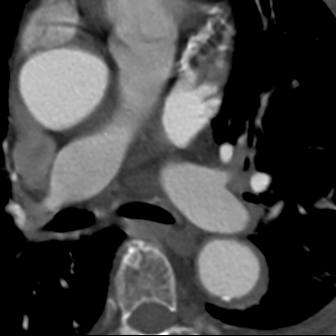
Transverse CT angiogram image through the chest.
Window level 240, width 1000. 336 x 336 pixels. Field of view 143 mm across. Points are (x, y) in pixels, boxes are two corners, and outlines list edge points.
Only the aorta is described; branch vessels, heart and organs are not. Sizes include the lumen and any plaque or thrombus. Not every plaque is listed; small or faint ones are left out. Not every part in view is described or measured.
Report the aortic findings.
Ascending aorta: (18, 45)-(108, 129)
- finding: slightly wide (borderline), with no dissection or stenosis
- size: diameter about 38 mm
Descending aorta: (196, 237)-(266, 305)
- finding: no aneurysm, dissection or stenosis
- size: diameter about 30 mm
- non-calcified plaque or thrombus: outline (262, 264) (266, 275) (262, 291) (243, 304) (229, 305) (230, 301) (245, 297) (256, 287), on the left posterior side, near 50 HU
- wall calcification: (226, 298), along the posterior wall